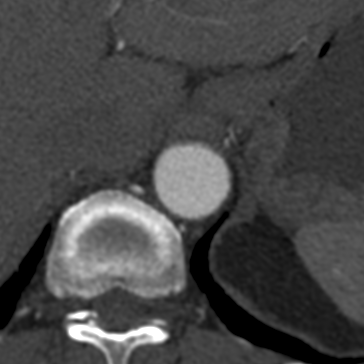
Transverse CT angiogram image through the aorta.
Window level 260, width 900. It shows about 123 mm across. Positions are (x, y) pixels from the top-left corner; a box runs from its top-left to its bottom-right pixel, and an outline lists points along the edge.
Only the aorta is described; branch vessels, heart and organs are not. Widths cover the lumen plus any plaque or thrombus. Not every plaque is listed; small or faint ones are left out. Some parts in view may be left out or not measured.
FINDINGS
Aorta outline (180, 147) (204, 149) (224, 167) (224, 195) (205, 213) (188, 215) (174, 211) (160, 195) (158, 169) (162, 159) (172, 149): single lumen, without aneurysm or stenosis, about 23 mm across. Lumen: about 380 HU.
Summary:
No aneurysm, dissection or stenosis here.